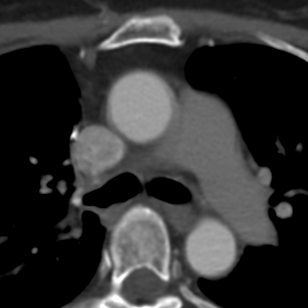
Axial CT angiogram image of the chest.
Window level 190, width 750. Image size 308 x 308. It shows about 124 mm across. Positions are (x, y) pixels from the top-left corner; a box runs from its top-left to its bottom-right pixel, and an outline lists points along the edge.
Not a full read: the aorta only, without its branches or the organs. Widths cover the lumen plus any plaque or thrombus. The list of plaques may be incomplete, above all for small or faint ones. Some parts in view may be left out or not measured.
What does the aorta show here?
[{"segment": "ascending aorta", "location": "(109, 73)-(173, 140)", "finding": "unremarkable", "size": "diameter about 27 mm", "lumen": "near 280 HU"},
{"segment": "descending thoracic aorta", "location": "(187, 219)-(234, 275)", "finding": "normal", "size": "22 x 19 mm", "lumen": "near 290 HU"}]